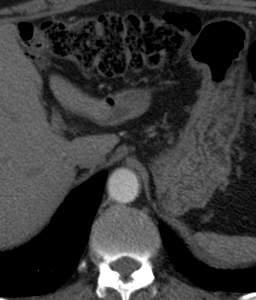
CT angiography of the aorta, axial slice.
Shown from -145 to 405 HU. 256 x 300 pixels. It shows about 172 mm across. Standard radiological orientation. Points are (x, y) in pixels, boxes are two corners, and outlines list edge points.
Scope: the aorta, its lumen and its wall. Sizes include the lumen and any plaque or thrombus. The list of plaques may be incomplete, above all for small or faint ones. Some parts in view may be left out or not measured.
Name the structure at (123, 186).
Patent lumen of the aorta.
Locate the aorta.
(109, 168)-(140, 201).
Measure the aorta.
Diameter about 22 mm.
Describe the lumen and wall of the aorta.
Patent lumen: about 210 HU.
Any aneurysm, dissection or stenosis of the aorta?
Single lumen, without aneurysm or stenosis.